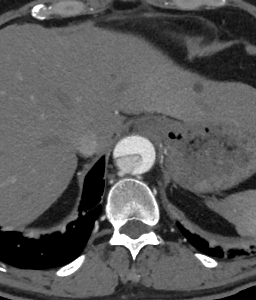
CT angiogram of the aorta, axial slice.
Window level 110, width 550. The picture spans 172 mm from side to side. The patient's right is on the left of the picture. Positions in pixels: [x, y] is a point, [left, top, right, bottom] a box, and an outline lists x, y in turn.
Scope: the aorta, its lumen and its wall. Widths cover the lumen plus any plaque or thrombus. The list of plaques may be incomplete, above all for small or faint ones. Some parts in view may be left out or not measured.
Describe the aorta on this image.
Aorta [114, 136, 154, 173]: dissection, about 27 mm across. True lumen: [127, 164], along the right posterior wall. False lumen: [138, 144], about 290 HU.